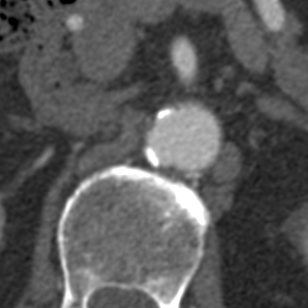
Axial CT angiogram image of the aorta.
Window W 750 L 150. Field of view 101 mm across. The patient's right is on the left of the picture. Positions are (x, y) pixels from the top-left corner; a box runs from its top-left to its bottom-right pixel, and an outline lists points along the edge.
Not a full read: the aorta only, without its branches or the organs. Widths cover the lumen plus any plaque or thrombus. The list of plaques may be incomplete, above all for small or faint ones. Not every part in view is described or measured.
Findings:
Aorta outline (164, 108) (198, 108) (212, 116) (218, 128) (218, 146) (216, 154) (204, 166) (179, 168) (175, 164) (152, 164) (148, 160) (148, 133): no aneurysm, dissection or stenosis, 25 x 20 mm. Wall calcification: (154, 160), along the right posterior wall; (161, 114), on the right anterior side.
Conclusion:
No aneurysm, dissection or stenosis here. Atherosclerosis, with calcified plaque.